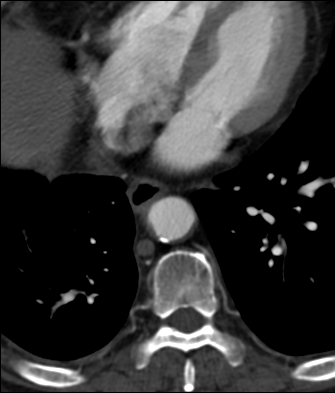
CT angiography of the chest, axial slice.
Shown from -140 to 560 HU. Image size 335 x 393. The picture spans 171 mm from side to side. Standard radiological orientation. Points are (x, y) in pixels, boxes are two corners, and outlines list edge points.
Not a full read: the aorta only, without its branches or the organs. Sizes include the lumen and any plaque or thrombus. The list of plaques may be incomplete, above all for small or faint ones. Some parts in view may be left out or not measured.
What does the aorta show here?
Descending aorta: (147, 199)-(193, 243)
- finding: not aneurysmal, dissected or narrowed
- size: measuring 24 by 23 mm
- lumen: outline (165, 199) (181, 200) (193, 216) (185, 232) (182, 232) (180, 236) (173, 236) (171, 240) (167, 238) (167, 235) (164, 237) (161, 232) (157, 233) (149, 219) (152, 207), about 320 HU
- non-calcified plaque or thrombus: (151, 229), on the right posterior side; (186, 235), on the left posterior side
- wall calcification: (163, 239), along the posterior wall